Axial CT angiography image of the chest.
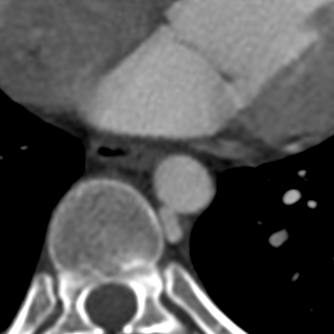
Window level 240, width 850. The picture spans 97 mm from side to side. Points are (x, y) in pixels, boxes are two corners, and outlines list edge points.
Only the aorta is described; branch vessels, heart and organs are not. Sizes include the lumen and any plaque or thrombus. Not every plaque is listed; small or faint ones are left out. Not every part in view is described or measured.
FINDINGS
Descending aorta (158, 158)-(208, 210): not aneurysmal, dissected or narrowed, diameter about 15 mm.
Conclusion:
No aneurysm, dissection or stenosis here.